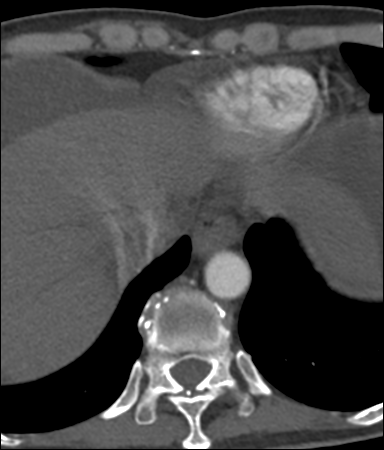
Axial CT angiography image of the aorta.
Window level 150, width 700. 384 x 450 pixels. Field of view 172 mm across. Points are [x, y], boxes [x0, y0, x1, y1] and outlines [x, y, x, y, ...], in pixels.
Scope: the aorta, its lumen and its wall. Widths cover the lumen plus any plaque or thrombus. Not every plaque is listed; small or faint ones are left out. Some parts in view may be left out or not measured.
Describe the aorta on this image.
Aorta: [207, 254, 248, 296]
- finding: normal
- size: measuring 20 by 19 mm
- contrast-filled lumen: about 280 HU